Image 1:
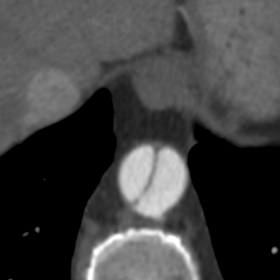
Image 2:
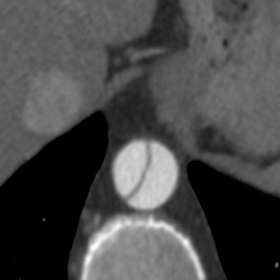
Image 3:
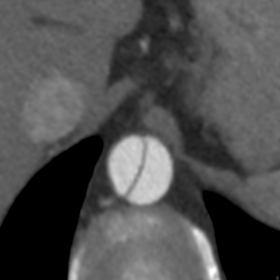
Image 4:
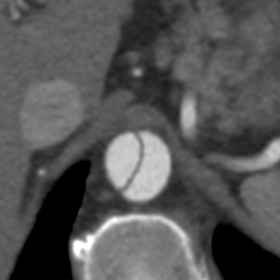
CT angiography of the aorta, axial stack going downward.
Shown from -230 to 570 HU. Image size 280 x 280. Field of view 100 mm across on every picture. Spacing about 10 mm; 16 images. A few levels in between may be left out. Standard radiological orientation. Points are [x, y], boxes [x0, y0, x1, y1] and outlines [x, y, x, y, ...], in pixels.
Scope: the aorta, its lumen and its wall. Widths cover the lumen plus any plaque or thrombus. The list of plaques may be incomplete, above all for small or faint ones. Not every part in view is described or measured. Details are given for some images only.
Image 1. Aorta outline [137, 146, 172, 148, 183, 159, 187, 170, 187, 182, 179, 199, 160, 218, 149, 218, 135, 212, 118, 185, 120, 165]: dissected, with a true and a false lumen, diameter about 25 mm. True lumen: [137, 169], on the right anterior side. False lumen: [164, 188], along the left posterior wall, near 400 HU.
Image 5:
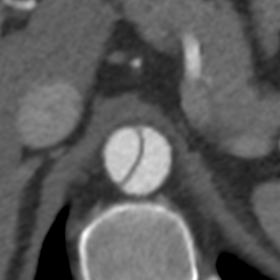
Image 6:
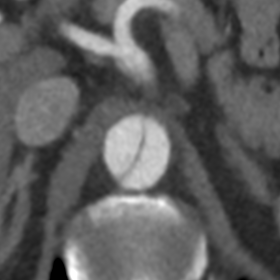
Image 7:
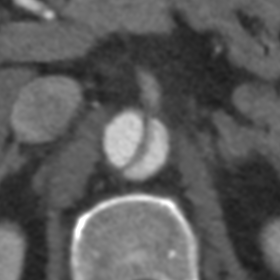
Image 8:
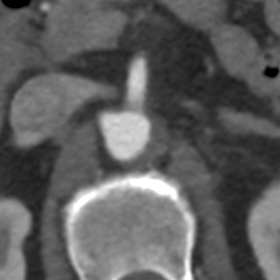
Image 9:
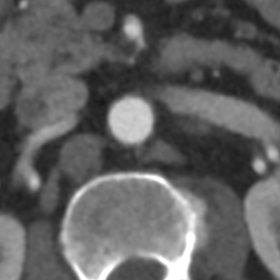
Image 7. Abdominal aorta outline [124, 110, 154, 117, 168, 133, 166, 160, 144, 178, 129, 177, 109, 161, 103, 149, 105, 126]: dissection, with two lumens, 25 x 23 mm. True lumen: [123, 137], along the right anterior wall. False lumen: [155, 153], along the left posterior wall, near 360 HU.
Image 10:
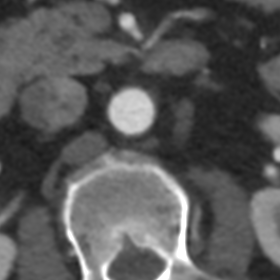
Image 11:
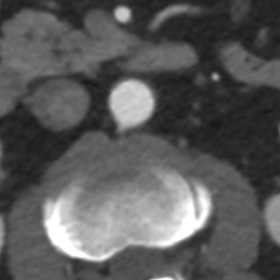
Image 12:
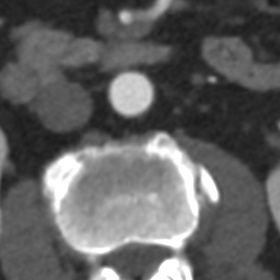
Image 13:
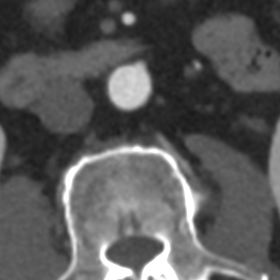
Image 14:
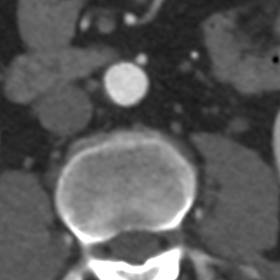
Image 13. Abdominal aorta outline [134, 63, 141, 63, 149, 74, 149, 94, 142, 105, 122, 109, 109, 97, 107, 82, 117, 67]: no aneurysm, dissection or stenosis, 17 x 15 mm.
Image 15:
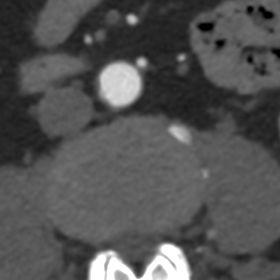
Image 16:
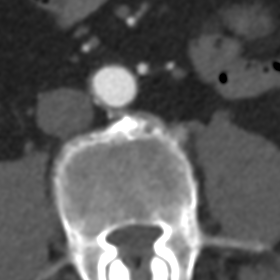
Image 15. Abdominal aorta outline [117, 61, 132, 65, 140, 75, 140, 92, 127, 105, 111, 105, 100, 98, 100, 73, 109, 63]: no aneurysm, dissection or stenosis, about 16 mm across.
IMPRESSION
Dissection of the aorta, seen from images 1 to 8, widest on image 1 (short axis about 25 mm).